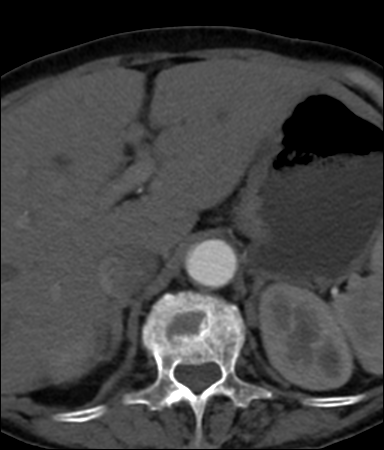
Transverse CT angiogram image through the abdomen.
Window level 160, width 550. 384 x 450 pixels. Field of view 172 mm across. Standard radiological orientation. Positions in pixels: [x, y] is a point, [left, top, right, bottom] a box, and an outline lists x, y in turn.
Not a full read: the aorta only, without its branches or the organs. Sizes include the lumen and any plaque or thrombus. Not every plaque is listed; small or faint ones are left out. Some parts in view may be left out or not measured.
Aorta:
Abdominal aorta [189, 240, 234, 284]: not aneurysmal, dissected or narrowed, measuring 21 by 20 mm.
Summary:
No aneurysm, dissection or stenosis here.